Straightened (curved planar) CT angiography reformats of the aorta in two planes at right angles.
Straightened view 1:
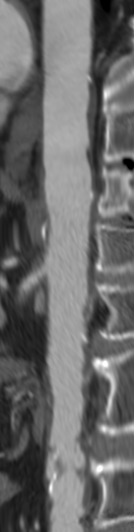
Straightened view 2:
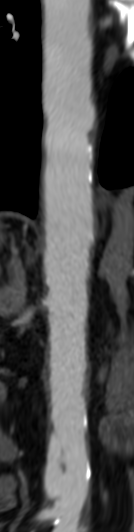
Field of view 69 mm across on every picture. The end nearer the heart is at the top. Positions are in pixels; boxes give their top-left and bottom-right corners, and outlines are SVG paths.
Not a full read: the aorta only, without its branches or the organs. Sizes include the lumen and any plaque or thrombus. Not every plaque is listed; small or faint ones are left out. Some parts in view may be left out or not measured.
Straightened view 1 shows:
Aorta from the descending thoracic part to the abdominal part x1=40 y1=0 x2=95 y2=531: single lumen, without aneurysm or stenosis, greatest width here about 27 mm. Non-calcified plaque or thrombus: (x=49, y=392); (x=82, y=474); (x=90, y=120). Calcified plaque: (x=51, y=487).
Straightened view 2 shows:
Aorta from the descending thoracic part to the abdominal part x1=30 y1=0 x2=96 y2=531: no aneurysm, dissection or stenosis, up to about 27 mm wide on this picture. Non-calcified plaque or thrombus: (x=47, y=371); (x=83, y=519). Calcified plaque: (x=85, y=422); (x=88, y=474); (x=89, y=149).
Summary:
No aneurysm, dissection or stenosis here. Atherosclerosis, with calcified plaque and non-calcified plaque or thrombus.